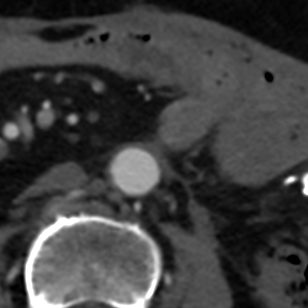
Transverse CT angiogram image through the abdomen.
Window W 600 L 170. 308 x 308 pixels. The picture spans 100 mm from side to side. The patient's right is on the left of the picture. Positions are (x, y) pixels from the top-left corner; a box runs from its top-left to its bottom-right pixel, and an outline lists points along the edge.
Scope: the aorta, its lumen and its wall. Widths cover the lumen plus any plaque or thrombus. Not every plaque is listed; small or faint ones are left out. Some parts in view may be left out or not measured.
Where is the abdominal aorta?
Outline (128, 148) (139, 148) (155, 160) (157, 180) (145, 192) (126, 192) (113, 179) (111, 165).
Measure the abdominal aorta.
About 15 mm across.
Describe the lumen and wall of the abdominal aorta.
Contrast-filled lumen: about 260 HU.
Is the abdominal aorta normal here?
No aneurysm, dissection or stenosis.